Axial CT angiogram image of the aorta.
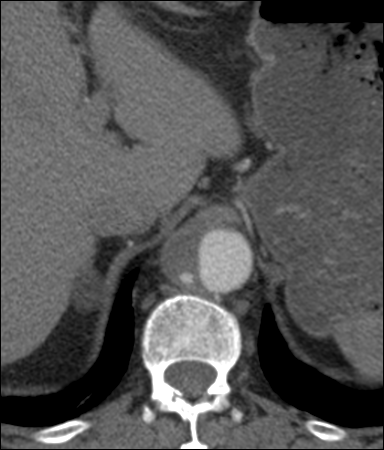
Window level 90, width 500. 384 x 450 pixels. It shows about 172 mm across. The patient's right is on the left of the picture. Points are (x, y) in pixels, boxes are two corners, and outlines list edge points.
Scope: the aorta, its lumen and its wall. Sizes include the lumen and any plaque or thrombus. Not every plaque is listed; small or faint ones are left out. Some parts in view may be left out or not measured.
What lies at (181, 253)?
Non-calcified plaque or thrombus in the aorta.
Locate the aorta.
Outline (184, 230) (200, 230) (206, 233) (224, 230) (239, 234) (249, 250) (249, 271) (246, 278) (237, 287) (226, 291) (209, 290) (201, 284) (177, 281) (168, 272) (165, 249) (168, 242).
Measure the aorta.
Measuring 39 by 28 mm.
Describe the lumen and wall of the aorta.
True lumen: (224, 260), on the left side. False lumen: (185, 277), on the right posterior side, about 160 HU. Non-calcified plaque or thrombus: outline (184, 230) (205, 232) (197, 251) (200, 284) (193, 284) (194, 275) (188, 272) (183, 272) (179, 280) (176, 280) (168, 272) (165, 264) (165, 249) (168, 242), on the right side, near 30 HU.
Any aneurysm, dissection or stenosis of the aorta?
Dissected, with a true and a false lumen.